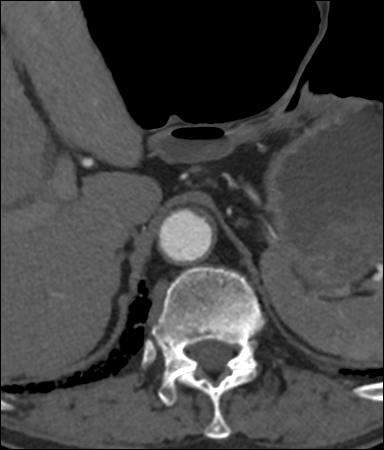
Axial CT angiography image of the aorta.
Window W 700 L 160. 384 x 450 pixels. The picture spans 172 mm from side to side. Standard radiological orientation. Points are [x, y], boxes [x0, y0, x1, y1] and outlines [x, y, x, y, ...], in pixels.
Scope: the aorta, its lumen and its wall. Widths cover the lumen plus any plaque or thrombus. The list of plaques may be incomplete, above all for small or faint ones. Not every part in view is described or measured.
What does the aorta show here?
Aorta [159, 206, 216, 263]: not aneurysmal, dissected or narrowed, about 26 mm across. Lumen: outline [183, 210, 204, 219, 210, 228, 207, 250, 192, 260, 176, 260, 168, 255, 161, 245, 161, 226, 173, 213], about 300 HU. Non-calcified plaque or thrombus: [198, 212], along the left anterior wall, about 40 HU.